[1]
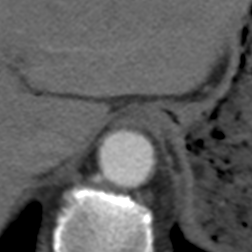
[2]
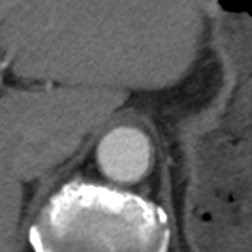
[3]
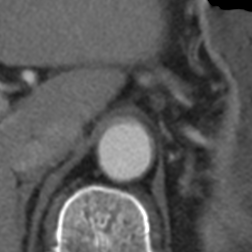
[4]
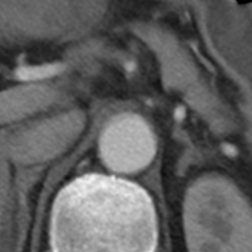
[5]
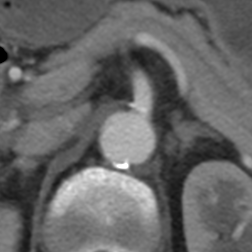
CT angiogram of the aorta, axial stack going downward.
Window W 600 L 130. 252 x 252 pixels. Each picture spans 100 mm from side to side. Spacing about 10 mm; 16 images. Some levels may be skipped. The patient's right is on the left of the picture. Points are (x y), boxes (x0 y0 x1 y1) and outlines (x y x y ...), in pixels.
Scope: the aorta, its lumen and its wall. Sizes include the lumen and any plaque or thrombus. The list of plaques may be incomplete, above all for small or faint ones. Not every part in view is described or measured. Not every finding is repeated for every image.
Image 4. Aorta (102 119 153 171): single lumen, without aneurysm or stenosis, 22 x 20 mm.
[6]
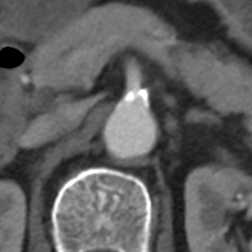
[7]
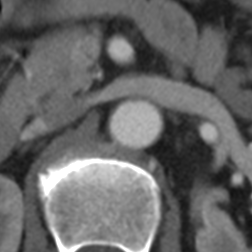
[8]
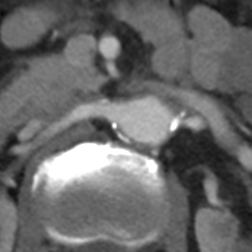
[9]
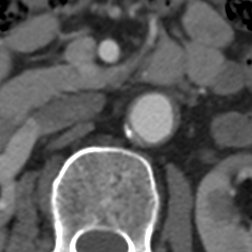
Image 6. Abdominal aorta (107 106 153 166): single lumen, without aneurysm or stenosis, about 19 mm wide, cut at a slant.
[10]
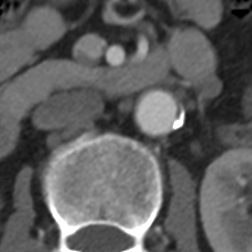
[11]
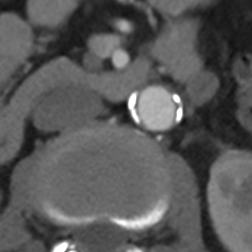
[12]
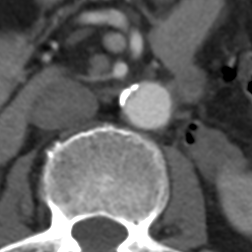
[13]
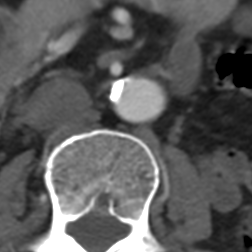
Image 12. Abdominal aorta (122 82 175 127): single lumen, without aneurysm or stenosis, short axis about 18 mm (oblique cut). Contrast-filled lumen: (149 107). Wall calcification: (124 95), on the right anterior side.
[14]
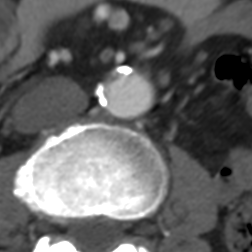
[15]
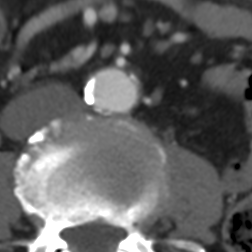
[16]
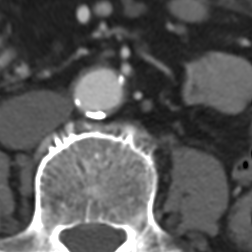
Image 14. Abdominal aorta (96 70 149 115): no aneurysm, dissection or stenosis, 21 x 18 mm. Contrast-filled lumen: (129 97). Wall calcification: (124 70), on the anterior side.
Summary:
No aneurysm, dissection or stenosis on these images. Atherosclerosis, with calcified plaque.